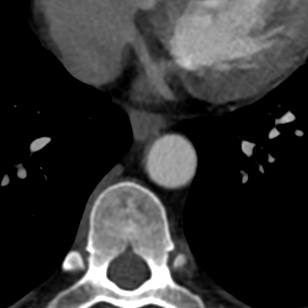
Transverse CT angiography image through the chest.
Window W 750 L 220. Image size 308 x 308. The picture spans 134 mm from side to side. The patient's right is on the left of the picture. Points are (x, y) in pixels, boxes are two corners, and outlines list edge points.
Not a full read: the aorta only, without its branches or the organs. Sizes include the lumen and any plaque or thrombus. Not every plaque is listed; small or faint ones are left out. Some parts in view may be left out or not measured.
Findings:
Descending aorta outline (164, 136) (181, 137) (194, 153) (193, 173) (184, 183) (177, 186) (166, 186) (154, 180) (147, 168) (150, 150) (154, 143): single lumen, without aneurysm or stenosis, 22 x 21 mm.
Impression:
No aneurysm, dissection or stenosis here.